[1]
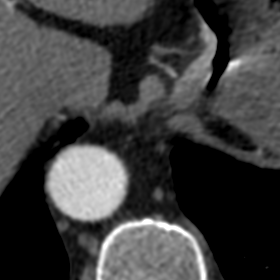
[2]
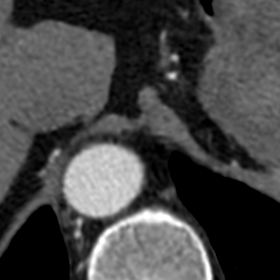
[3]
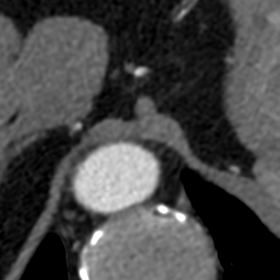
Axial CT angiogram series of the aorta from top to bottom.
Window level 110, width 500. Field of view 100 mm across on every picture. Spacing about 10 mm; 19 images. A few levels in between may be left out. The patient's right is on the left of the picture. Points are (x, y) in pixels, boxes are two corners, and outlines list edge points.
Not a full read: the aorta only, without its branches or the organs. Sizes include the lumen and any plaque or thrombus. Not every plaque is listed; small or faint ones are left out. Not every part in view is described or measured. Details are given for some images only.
Image 2. Aorta outline (94, 146) (122, 149) (130, 153) (140, 167) (140, 182) (134, 195) (115, 212) (102, 216) (81, 212) (70, 203) (64, 191) (70, 164) (83, 151): no aneurysm, dissection or stenosis, 28 x 24 mm.
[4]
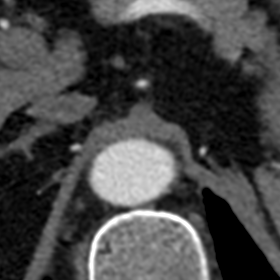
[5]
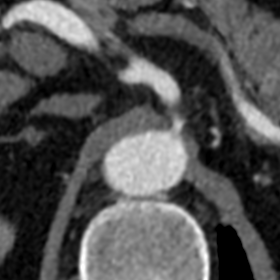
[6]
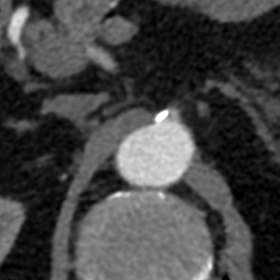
Image 4. Aorta outline (128, 140) (153, 144) (172, 159) (172, 176) (166, 186) (157, 195) (132, 205) (113, 203) (102, 197) (92, 184) (96, 159) (109, 146): not aneurysmal, dissected or narrowed, short axis about 23 mm (oblique cut).
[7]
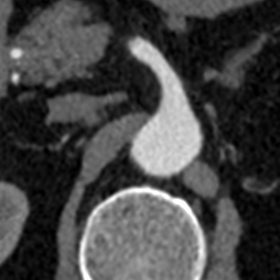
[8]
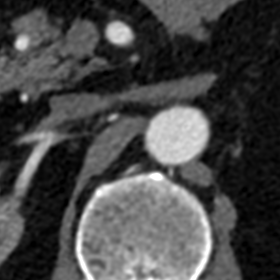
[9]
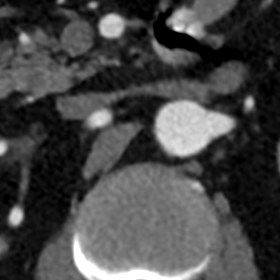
Image 7. Aorta outline (177, 102) (184, 102) (189, 107) (198, 125) (200, 146) (198, 152) (177, 171) (155, 175) (135, 159) (133, 141) (162, 108): not aneurysmal, dissected or narrowed, short axis about 21 mm (oblique cut).
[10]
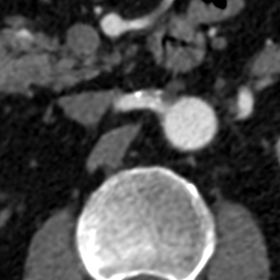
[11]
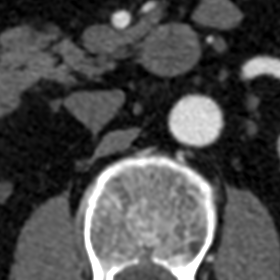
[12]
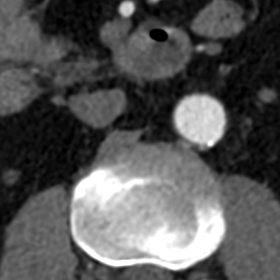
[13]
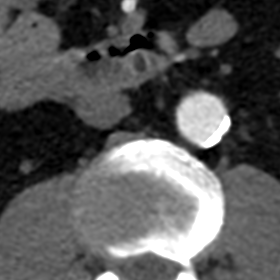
Image 10. Abdominal aorta outline (182, 99) (198, 99) (213, 114) (215, 129) (199, 147) (179, 147) (165, 131) (165, 111): single lumen, without aneurysm or stenosis, measuring 18 by 18 mm.
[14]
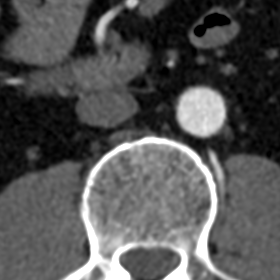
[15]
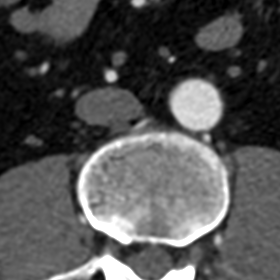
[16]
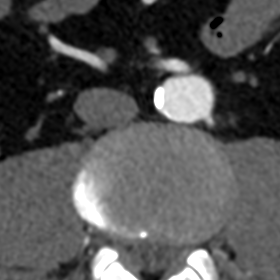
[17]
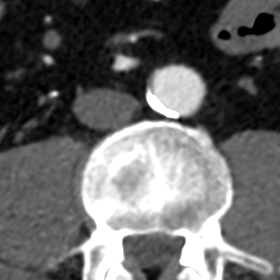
Image 16. Abdominal aorta outline (183, 76) (196, 76) (209, 86) (211, 107) (206, 116) (194, 120) (173, 120) (156, 109) (156, 86): no aneurysm, dissection or stenosis, about 16 mm wide, cut at a slant. Contrast-filled lumen: (191, 97). Calcified plaque: (158, 101), along the right wall.
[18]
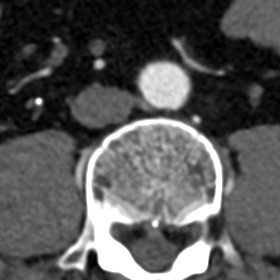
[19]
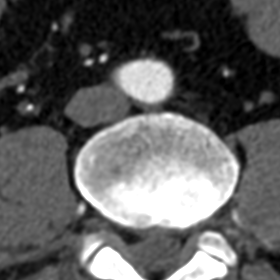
Image 19. Abdominal aorta outline (134, 61) (162, 63) (170, 71) (172, 84) (162, 100) (140, 100) (120, 86) (120, 69): single lumen, without aneurysm or stenosis, short axis about 15 mm (oblique cut).
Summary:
No aneurysm, dissection or stenosis on these images. Calcified plaque.